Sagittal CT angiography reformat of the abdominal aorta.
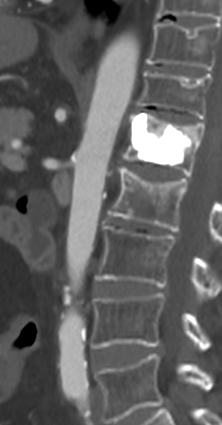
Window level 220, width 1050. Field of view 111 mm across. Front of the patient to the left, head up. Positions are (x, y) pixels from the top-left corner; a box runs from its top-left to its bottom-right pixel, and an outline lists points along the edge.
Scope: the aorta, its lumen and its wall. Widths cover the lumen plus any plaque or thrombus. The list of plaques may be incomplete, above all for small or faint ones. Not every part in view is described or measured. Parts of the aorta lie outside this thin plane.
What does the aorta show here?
Aorta from the diaphragm to the abdominal part outline (122, 39) (130, 39) (135, 46) (132, 80) (135, 85) (118, 121) (106, 161) (103, 185) (108, 196) (103, 199) (96, 215) (90, 252) (79, 277) (74, 278) (68, 255) (76, 175) (76, 164) (71, 156) (83, 144) (88, 130) (87, 121) (104, 59): single lumen, without aneurysm or stenosis, up to about 18 mm wide on this picture. Wall calcification: (73, 158).
Abdominal aorta (57, 314)-(88, 398): single lumen, without aneurysm or stenosis, greatest width here about 14 mm. Wall calcification: (83, 333); (84, 364).